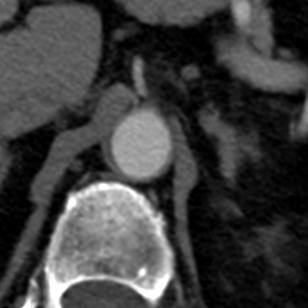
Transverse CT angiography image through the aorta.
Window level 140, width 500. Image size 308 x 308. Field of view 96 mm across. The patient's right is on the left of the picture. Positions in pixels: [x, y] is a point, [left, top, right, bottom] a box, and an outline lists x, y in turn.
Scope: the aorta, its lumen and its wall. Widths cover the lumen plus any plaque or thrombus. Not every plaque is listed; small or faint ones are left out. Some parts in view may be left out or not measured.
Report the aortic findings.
[{"segment": "aorta", "location": "[107, 112, 171, 175]", "finding": "no aneurysm, dissection or stenosis", "size": "diameter about 20 mm", "non-calcified plaque or thrombus": "[166, 165], on the left posterior side, about 70 HU"}]